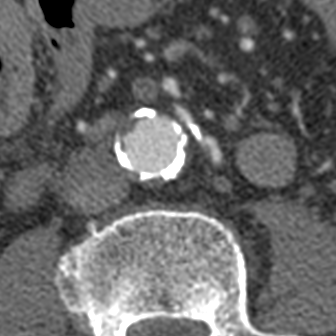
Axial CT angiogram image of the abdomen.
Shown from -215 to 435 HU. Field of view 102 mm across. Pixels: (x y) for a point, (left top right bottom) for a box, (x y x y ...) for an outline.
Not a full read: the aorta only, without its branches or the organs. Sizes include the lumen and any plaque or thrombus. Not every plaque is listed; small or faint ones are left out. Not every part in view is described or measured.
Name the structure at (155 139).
Contrast-filled lumen of the abdominal aorta.
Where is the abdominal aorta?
(114 109 188 178).
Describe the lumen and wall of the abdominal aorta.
Contrast-filled lumen: (155 139), 55% of the cross-section, about 250 HU. Non-calcified plaque or thrombus: (128 126), on the right anterior side. Calcified plaque: (122 158), on the right side; (143 112), along the anterior wall; (171 170), on the left posterior side.
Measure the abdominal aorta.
24 x 21 mm.
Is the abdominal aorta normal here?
Wall thickening from plaque or thrombus, without a tight stenosis.